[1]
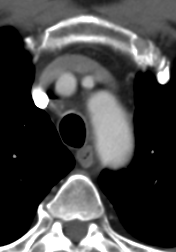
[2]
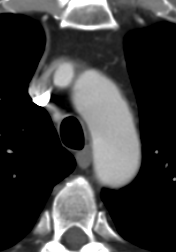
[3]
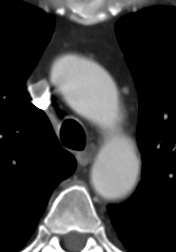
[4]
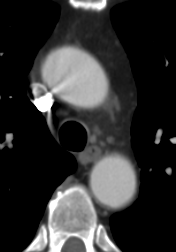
CT angiography of the aorta, axial stack going downward.
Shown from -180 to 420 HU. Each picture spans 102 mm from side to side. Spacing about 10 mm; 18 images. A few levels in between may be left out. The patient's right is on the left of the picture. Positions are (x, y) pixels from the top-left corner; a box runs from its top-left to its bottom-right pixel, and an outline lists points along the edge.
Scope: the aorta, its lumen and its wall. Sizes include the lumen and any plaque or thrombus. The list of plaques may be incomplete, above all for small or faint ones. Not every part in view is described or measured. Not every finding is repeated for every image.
Image 4. Ascending aorta (42, 47)-(107, 106): single lumen, without aneurysm or stenosis, short axis about 31 mm (oblique cut). Descending aorta (91, 157)-(135, 209): not aneurysmal, dissected or narrowed, about 28 mm across.
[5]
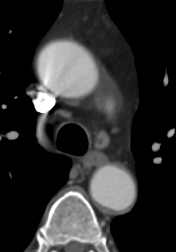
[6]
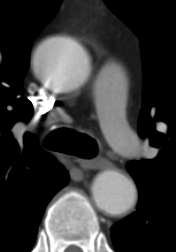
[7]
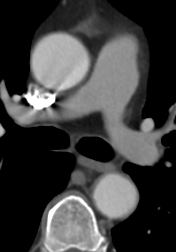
Image 5. Ascending aorta (37, 41)-(97, 97): not aneurysmal, dissected or narrowed, diameter about 34 mm. Descending aorta (91, 166)-(134, 213): no aneurysm, dissection or stenosis, diameter about 27 mm. Non-calcified plaque or thrombus: (106, 209), along the posterior wall.
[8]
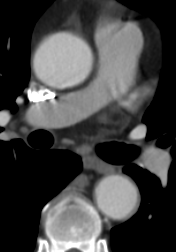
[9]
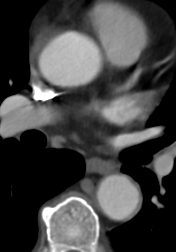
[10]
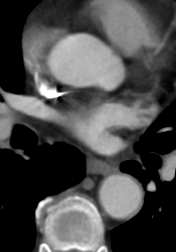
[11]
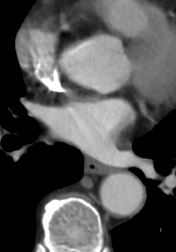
Image 9. Descending aorta (98, 175)-(138, 219): not aneurysmal, dissected or narrowed, about 24 mm across.
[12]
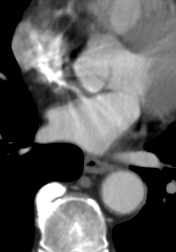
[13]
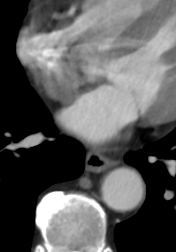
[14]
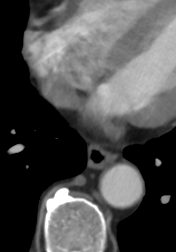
Image 14. Descending aorta (101, 165)-(142, 206): not aneurysmal, dissected or narrowed, about 24 mm across.
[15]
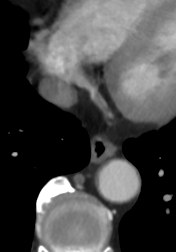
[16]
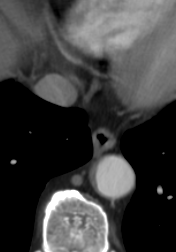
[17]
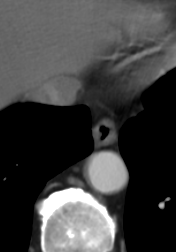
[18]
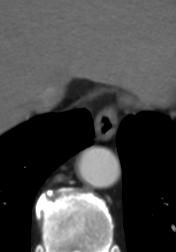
Image 15. Descending aorta (95, 160)-(138, 201): single lumen, without aneurysm or stenosis, about 25 mm across.
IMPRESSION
No aneurysm, dissection or stenosis on these images. Atherosclerosis, with non-calcified plaque or thrombus.